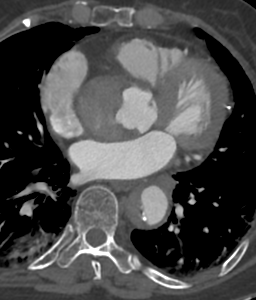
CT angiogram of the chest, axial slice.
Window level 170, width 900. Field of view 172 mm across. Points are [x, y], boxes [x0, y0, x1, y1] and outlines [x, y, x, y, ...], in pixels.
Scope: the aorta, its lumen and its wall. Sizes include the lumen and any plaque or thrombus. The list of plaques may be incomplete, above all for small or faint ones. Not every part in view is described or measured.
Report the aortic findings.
Descending thoracic aorta: [129, 186, 167, 226]
- finding: dissection
- size: 28 x 26 mm
- true lumen: outline [149, 186, 157, 186, 165, 193, 167, 198, 164, 214, 157, 222, 151, 224, 148, 223, 147, 209, 144, 208, 142, 202, 143, 191], on the left anterior side, about 330 HU
- false lumen: outline [140, 189, 143, 190, 141, 194, 142, 205, 140, 207, 143, 208, 143, 210, 140, 209, 139, 212, 145, 226, 136, 223, 129, 213, 129, 201, 132, 195], along the right wall, about 90 HU